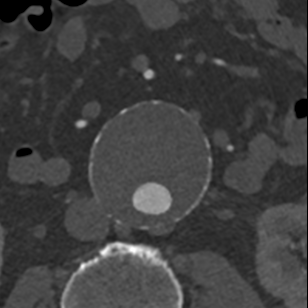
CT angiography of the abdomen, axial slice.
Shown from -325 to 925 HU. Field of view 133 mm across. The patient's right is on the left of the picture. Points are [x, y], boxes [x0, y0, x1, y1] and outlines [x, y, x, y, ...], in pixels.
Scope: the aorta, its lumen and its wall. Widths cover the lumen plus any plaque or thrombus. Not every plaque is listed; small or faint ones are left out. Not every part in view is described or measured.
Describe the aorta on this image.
Abdominal aorta [88, 103, 211, 227]: aneurysmal dilatation, about 53 mm across. Patent lumen: outline [147, 183, 163, 186, 168, 191, 171, 200, 166, 210, 149, 213, 138, 210, 133, 205, 133, 194], on the posterior side. Non-calcified plaque or thrombus: outline [146, 106, 174, 109, 191, 120, 205, 140, 205, 156, 208, 158, 205, 180, 188, 205, 174, 216, 155, 222, 134, 221, 116, 213, 99, 194, 93, 176, 93, 160, 102, 137, 113, 123, 127, 112].